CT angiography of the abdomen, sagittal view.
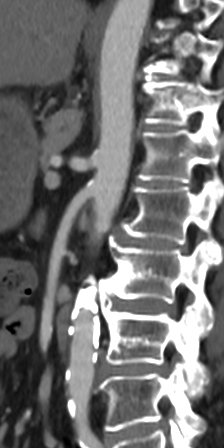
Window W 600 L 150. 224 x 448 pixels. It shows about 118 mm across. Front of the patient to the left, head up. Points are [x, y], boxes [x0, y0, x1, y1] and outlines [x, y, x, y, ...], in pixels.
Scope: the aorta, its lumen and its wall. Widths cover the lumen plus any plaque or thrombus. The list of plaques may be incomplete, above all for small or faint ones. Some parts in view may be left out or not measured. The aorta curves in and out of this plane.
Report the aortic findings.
Aorta from the descending thoracic part to the abdominal part outline [116, 0, 154, 3, 150, 20, 145, 22, 145, 37, 137, 41, 133, 58, 126, 171, 108, 220, 104, 227, 98, 227, 97, 201, 92, 193, 103, 138, 104, 41, 99, 38]: single lumen, without aneurysm or stenosis, up to about 20 mm wide on this picture. Non-calcified plaque or thrombus: [105, 26]; [149, 11]; [151, 2].
Abdominal aorta [66, 286, 99, 414]: no aneurysm, dissection or stenosis, greatest width here about 14 mm. Patent lumen: outline [84, 311, 90, 312, 91, 323, 84, 326, 92, 343, 93, 368, 88, 375, 91, 381, 83, 412, 72, 399, 70, 385, 73, 370, 70, 367, 73, 342, 77, 340, 73, 334, 81, 328, 73, 321]. Wall calcification: [68, 374]; [70, 402]; [71, 330]; [71, 405]; [93, 307]; [94, 357].